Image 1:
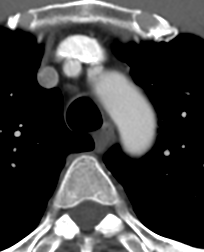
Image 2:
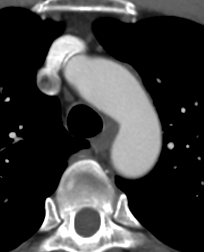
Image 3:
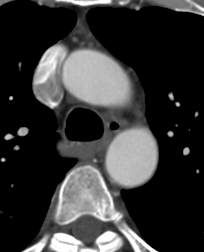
Consecutive axial CT angiogram images running from head to feet.
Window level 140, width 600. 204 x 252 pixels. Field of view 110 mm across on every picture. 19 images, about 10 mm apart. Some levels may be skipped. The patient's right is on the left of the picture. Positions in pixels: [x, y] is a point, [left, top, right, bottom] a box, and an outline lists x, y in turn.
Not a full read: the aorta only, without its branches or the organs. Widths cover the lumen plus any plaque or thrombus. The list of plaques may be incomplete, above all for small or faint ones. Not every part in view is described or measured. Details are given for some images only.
Image 1. Aortic arch outline [93, 66, 100, 66, 104, 72, 116, 72, 122, 75, 143, 97, 152, 111, 154, 120, 152, 139, 142, 153, 132, 154, 124, 148, 117, 124, 104, 107, 94, 89, 94, 82, 88, 76, 88, 71]: normal, cut lengthwise, about 20 mm wide.
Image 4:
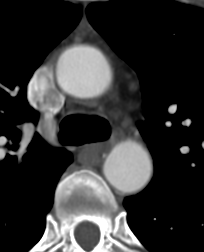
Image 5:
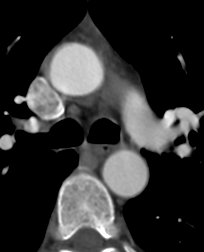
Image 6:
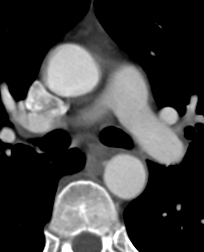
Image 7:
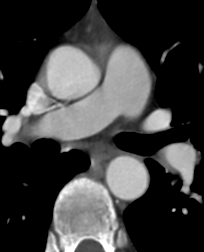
Image 6. Ascending aorta [45, 45, 98, 96]: normal, about 29 mm across. Descending thoracic aorta [104, 154, 144, 198]: normal, about 23 mm across.
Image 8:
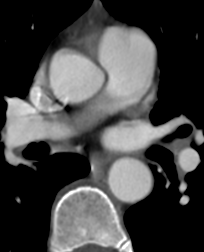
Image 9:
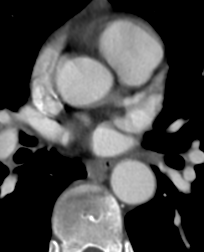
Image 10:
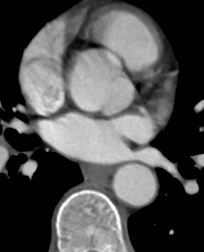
Image 10. Descending thoracic aorta [113, 164, 155, 205]: normal, 24 x 22 mm.
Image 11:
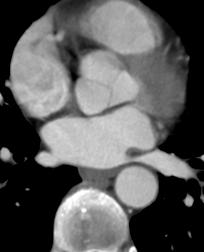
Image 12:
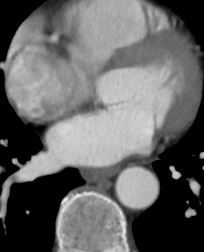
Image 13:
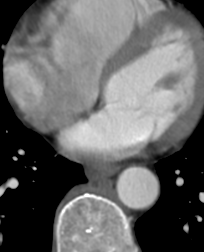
Image 13. Descending thoracic aorta [117, 168, 157, 208]: unremarkable, measuring 23 by 22 mm.
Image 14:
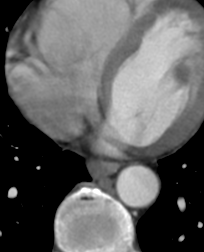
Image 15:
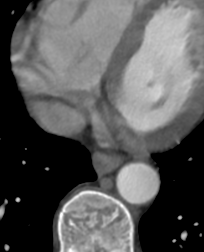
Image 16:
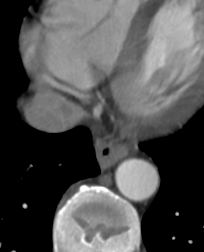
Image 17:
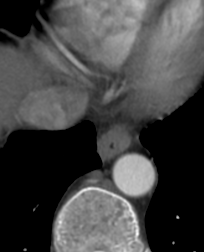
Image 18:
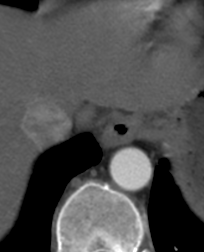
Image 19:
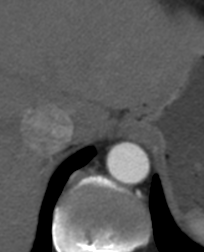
Image 14. Descending thoracic aorta [117, 166, 157, 206]: normal, 22 x 22 mm.
IMPRESSION
No aneurysm, dissection or stenosis on these images.